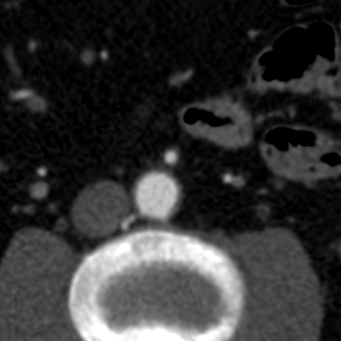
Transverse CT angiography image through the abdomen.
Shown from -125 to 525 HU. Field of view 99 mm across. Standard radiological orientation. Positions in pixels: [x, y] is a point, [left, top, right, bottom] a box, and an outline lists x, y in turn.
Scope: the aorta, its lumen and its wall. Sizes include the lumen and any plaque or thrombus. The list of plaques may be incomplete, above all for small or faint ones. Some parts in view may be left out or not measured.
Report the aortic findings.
Abdominal aorta: [137, 174, 175, 217]
- finding: unremarkable
- size: 13 x 11 mm